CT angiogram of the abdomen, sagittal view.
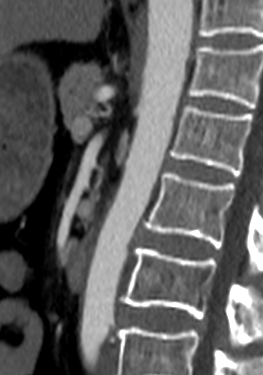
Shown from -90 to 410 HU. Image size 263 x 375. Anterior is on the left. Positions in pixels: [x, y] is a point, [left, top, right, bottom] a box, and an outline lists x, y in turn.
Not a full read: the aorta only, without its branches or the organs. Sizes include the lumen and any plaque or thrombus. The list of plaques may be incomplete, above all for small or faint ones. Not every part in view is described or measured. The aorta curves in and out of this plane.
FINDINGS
Aorta from the descending thoracic part to the abdominal part outline [148, 0, 193, 0, 193, 31, 185, 77, 156, 182, 127, 244, 129, 253, 116, 286, 113, 325, 101, 344, 81, 344, 86, 281, 92, 256, 106, 214, 121, 185, 137, 126, 138, 116, 134, 112, 146, 63]: single lumen, without aneurysm or stenosis.
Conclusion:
No aneurysm, dissection or stenosis here.